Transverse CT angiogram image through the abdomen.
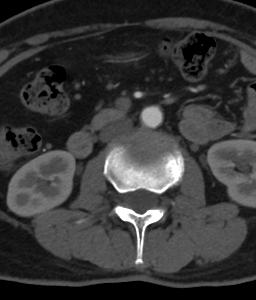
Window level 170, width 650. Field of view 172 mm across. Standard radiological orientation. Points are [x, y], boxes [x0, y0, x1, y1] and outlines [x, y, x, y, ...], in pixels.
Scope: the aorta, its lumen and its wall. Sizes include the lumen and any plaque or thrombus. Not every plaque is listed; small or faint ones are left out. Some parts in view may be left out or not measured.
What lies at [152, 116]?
Patent lumen of the abdominal aorta.
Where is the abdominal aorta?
Outline [148, 108, 155, 108, 160, 114, 160, 120, 155, 125, 149, 125, 143, 119, 143, 112].
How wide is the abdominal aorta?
13 x 12 mm.
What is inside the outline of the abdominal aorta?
Patent lumen: about 280 HU.
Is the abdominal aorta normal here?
Single lumen, without aneurysm or stenosis.